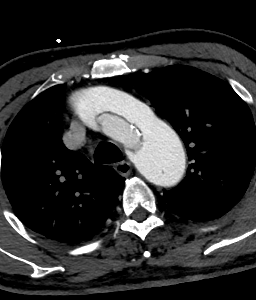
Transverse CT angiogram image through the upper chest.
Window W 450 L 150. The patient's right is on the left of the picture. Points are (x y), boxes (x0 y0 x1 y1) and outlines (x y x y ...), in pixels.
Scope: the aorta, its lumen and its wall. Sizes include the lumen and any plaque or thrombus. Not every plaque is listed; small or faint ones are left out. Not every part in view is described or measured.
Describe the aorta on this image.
Aortic arch outline (95 86 106 86 131 95 147 105 159 119 175 132 182 144 187 165 181 178 175 184 166 187 148 181 128 158 121 143 82 122 69 102 70 96 75 91): dissection, with two lumens. True lumen: (116 128), near 260 HU. False lumen: (158 161), about 300 HU. Wall calcification: (138 133).